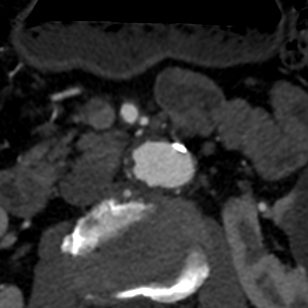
Transverse CT angiography image through the abdomen.
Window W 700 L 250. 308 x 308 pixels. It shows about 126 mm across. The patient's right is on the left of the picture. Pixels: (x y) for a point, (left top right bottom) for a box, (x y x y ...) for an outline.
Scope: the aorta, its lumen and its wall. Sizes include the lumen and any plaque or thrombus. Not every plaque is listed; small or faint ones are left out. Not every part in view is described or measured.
Findings:
Abdominal aorta (126 142 194 187): no aneurysm, dissection or stenosis, about 19 mm wide, cut at a slant. Non-calcified wall material: (130 163), on the right side, about 40 HU. Wall calcification: (181 148), on the left anterior side.
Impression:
No aneurysm, dissection or stenosis here. Atherosclerosis, with calcified and non-calcified wall material.